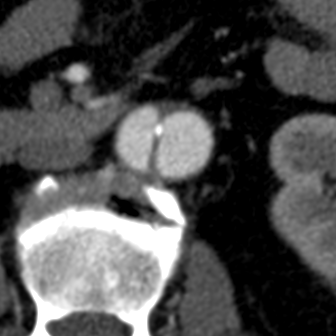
CT angiography of the abdomen, axial slice.
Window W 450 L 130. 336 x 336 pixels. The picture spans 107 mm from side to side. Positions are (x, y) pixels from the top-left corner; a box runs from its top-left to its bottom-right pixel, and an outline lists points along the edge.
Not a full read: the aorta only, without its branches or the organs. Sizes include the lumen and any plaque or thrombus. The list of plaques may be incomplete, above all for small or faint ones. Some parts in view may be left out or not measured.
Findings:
Abdominal aorta outline (164, 102) (178, 102) (192, 108) (210, 130) (205, 160) (192, 173) (178, 179) (165, 179) (130, 166) (118, 151) (124, 121) (137, 110): dissection, with two lumens, measuring 30 by 24 mm. True lumen: outline (142, 108) (152, 108) (157, 113) (149, 138) (151, 153) (144, 170) (130, 166) (118, 151) (124, 121), on the right side. False lumen: outline (176, 112) (192, 112) (205, 123) (210, 130) (210, 147) (205, 160) (194, 171) (163, 175) (156, 166) (158, 146) (166, 141) (166, 118), along the left wall, about 220 HU. Non-calcified wall material: (151, 167), on the right posterior side; outline (164, 102) (184, 104) (187, 110) (159, 120) (155, 107), on the anterior side. Wall calcification: (158, 130), along the right anterior wall.
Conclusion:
Dissection of the abdominal aorta. Calcified plaque.